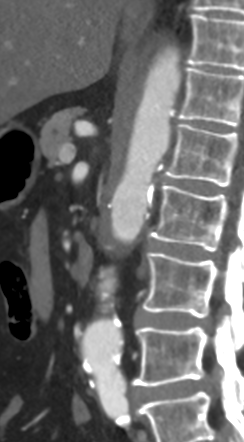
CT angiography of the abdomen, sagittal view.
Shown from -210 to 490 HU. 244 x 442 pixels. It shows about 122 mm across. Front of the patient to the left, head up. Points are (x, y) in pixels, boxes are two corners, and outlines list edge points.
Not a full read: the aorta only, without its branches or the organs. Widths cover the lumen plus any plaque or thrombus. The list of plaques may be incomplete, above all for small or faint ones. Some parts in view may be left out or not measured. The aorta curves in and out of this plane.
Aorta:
Aorta from the diaphragm to the abdominal part outline (156, 33) (171, 34) (182, 43) (177, 47) (184, 49) (178, 55) (183, 57) (178, 83) (183, 97) (169, 129) (173, 137) (164, 169) (159, 176) (107, 176) (114, 159) (111, 144) (118, 141) (113, 133) (118, 105) (138, 53) (144, 52) (146, 39): non-enhancing wall thickening beside a narrowed lumen, greatest width here about 28 mm. Contrast-filled lumen: (150, 134). Wall thickening: outline (156, 33) (171, 34) (182, 50) (179, 54) (169, 50) (159, 57) (146, 81) (137, 85) (144, 89) (126, 167) (122, 176) (109, 176) (118, 141) (114, 133) (118, 105) (139, 54); (171, 121); outline (177, 89) (180, 90) (181, 98) (174, 107) (173, 97). Calcified plaque: (160, 167).
Abdominal aorta outline (107, 177) (157, 177) (158, 179) (152, 213) (144, 221) (146, 224) (140, 230) (142, 233) (150, 233) (150, 236) (140, 239) (129, 253) (121, 258) (108, 256) (105, 250) (98, 248) (100, 246) (97, 239) (99, 238) (97, 223) (101, 218) (101, 198): single lumen, without dissection or stenosis; this cut does not show the true width, up to about 25 mm wide on this picture. Contrast-filled lumen: (129, 206). Non-calcified wall material: outline (108, 177) (122, 178) (113, 193) (112, 200) (108, 202) (108, 207) (112, 209) (113, 233) (120, 240) (134, 244) (129, 253) (121, 258) (108, 256) (98, 244) (99, 225) (97, 223) (101, 218) (101, 198). Calcified plaque: (150, 194).
Abdominal aorta outline (110, 314) (116, 314) (119, 319) (112, 320) (113, 323) (123, 323) (119, 328) (125, 342) (121, 345) (120, 369) (128, 405) (126, 413) (106, 411) (97, 389) (90, 386) (89, 380) (94, 376) (84, 369) (81, 356) (81, 331) (95, 320) (107, 320): no dissection or stenosis seen; the true width is hard to judge on this cut, only partly in this plane. Calcified plaque: (86, 366); (92, 384); (116, 320); (117, 359); (118, 323).
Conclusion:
Non-enhancing wall thickening of the aorta. Calcified plaque and non-calcified plaque or thrombus.